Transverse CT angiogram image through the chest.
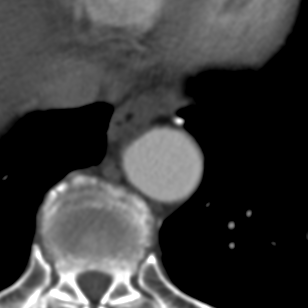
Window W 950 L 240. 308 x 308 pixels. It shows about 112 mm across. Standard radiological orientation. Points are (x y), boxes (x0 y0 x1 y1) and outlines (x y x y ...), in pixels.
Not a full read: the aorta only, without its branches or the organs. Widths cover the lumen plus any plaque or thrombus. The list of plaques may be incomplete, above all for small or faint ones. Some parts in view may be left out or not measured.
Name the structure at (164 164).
Patent lumen of the descending thoracic aorta.
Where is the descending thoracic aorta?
(124 130 201 199).
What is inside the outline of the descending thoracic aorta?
Patent lumen: about 360 HU.
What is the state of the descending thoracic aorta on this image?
Single lumen, without aneurysm or stenosis.
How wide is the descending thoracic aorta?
About 27 mm across.